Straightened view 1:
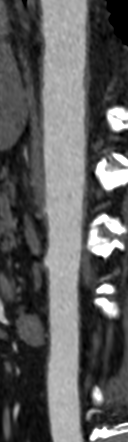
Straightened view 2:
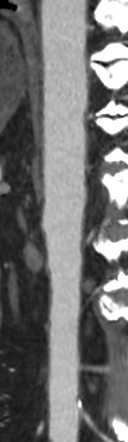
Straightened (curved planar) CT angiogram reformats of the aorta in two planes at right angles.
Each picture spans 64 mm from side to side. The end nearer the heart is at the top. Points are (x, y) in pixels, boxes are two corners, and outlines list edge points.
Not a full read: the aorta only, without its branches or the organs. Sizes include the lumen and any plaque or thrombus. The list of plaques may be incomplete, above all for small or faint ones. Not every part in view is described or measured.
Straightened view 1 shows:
Aorta from the descending thoracic part to the abdominal part (39, 0)-(89, 441): no aneurysm, dissection or stenosis, greatest width here about 23 mm. Non-calcified plaque or thrombus: (85, 80); (86, 29).
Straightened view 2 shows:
Aorta from the descending thoracic part to the abdominal part (38, 0)-(87, 441): no aneurysm, dissection or stenosis, greatest width here about 22 mm. Non-calcified plaque or thrombus: (40, 20). Calcified plaque: (79, 404).
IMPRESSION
No aneurysm, dissection or stenosis here. Atherosclerosis, with calcified plaque and non-calcified plaque or thrombus.